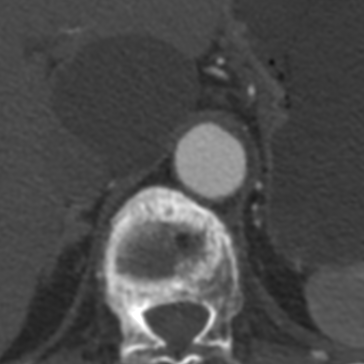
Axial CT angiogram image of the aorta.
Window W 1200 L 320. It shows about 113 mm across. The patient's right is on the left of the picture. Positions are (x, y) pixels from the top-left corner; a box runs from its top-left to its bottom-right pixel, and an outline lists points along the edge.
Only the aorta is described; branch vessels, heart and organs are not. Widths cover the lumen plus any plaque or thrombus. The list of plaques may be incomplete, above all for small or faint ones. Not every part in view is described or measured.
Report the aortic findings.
Aorta: outline (199, 123) (216, 123) (245, 150) (245, 178) (227, 196) (205, 198) (187, 189) (177, 176) (174, 150) (183, 134)
- finding: single lumen, without aneurysm or stenosis
- size: about 23 mm across